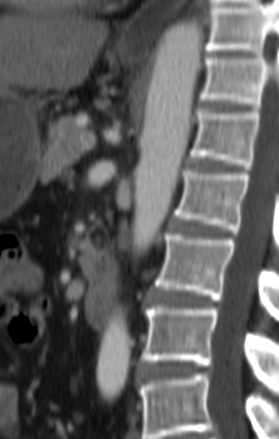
CT angiography of the abdomen, sagittal view.
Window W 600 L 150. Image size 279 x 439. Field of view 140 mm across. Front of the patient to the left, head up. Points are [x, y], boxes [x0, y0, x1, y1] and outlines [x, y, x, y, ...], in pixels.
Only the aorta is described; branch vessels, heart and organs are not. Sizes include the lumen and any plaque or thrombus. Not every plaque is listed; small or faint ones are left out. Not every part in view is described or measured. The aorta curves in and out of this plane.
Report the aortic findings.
Aorta from the diaphragm to the abdominal part outline [177, 26, 197, 26, 200, 36, 199, 65, 194, 74, 190, 93, 188, 131, 166, 211, 150, 241, 146, 246, 138, 246, 134, 244, 137, 216, 135, 171, 141, 163, 143, 154, 141, 137, 146, 124, 147, 98, 150, 83, 153, 81, 157, 55, 165, 44, 166, 33]: normal, up to about 22 mm wide on this picture.
Abdominal aorta [98, 316, 129, 395]: normal, greatest width here about 14 mm.